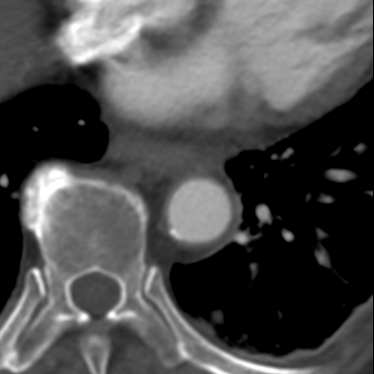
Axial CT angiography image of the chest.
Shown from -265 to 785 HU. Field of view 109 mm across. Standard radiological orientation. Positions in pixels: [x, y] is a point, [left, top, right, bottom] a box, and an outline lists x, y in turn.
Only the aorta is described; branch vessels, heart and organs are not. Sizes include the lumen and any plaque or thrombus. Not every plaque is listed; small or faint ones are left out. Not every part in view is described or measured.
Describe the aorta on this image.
Descending thoracic aorta [167, 177, 230, 243]: single lumen, without aneurysm or stenosis, diameter about 19 mm. Patent lumen: near 420 HU. Wall calcification: [173, 231], along the right posterior wall.